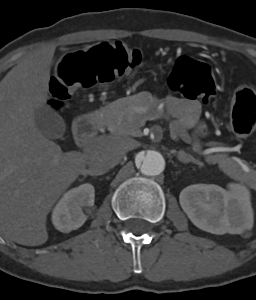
Transverse CT angiogram image through the abdomen.
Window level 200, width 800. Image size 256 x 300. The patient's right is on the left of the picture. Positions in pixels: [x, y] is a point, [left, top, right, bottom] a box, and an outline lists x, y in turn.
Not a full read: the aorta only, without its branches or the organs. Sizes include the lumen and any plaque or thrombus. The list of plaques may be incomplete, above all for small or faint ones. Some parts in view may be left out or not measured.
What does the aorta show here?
Abdominal aorta: [135, 150, 164, 177]
- finding: dissection
- true lumen: outline [140, 152, 145, 152, 145, 154, 139, 168, 137, 168, 135, 156], on the right anterior side, near 300 HU
- false lumen: outline [149, 150, 157, 151, 164, 160, 164, 168, 160, 174, 150, 177, 145, 176, 140, 171, 140, 165, 146, 152], near 300 HU